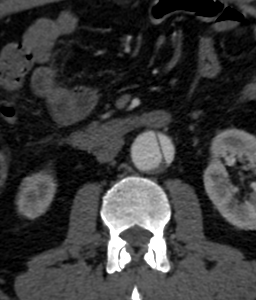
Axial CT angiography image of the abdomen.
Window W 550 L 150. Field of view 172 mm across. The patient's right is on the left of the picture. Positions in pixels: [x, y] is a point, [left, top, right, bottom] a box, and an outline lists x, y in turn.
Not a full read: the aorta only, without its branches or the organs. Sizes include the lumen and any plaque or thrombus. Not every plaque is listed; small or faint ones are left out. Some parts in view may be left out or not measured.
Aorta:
Abdominal aorta [131, 132, 173, 171]: dissection, measuring 29 by 27 mm. True lumen: [166, 142], on the left side, about 220 HU. False lumen: outline [146, 132, 153, 132, 155, 134, 161, 159, 157, 166, 143, 170, 138, 168, 132, 160, 131, 148, 137, 137], along the right wall, about 210 HU. Non-calcified plaque or thrombus: [162, 165], on the left posterior side.
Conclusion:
Dissection of the abdominal aorta.